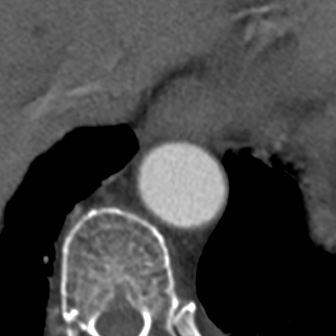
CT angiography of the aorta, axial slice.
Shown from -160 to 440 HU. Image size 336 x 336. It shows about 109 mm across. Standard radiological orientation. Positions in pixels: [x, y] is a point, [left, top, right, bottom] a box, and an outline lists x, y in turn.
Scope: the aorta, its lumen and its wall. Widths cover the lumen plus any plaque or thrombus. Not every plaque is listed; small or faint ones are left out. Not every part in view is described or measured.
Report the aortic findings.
[{"segment": "aorta", "location": "outline [170, 144, 198, 148, 217, 165, 221, 175, 221, 202, 206, 221, 196, 225, 175, 225, 163, 219, 150, 208, 139, 187, 146, 158, 154, 150]", "finding": "single lumen, without aneurysm or stenosis", "size": "about 27 mm across"}]